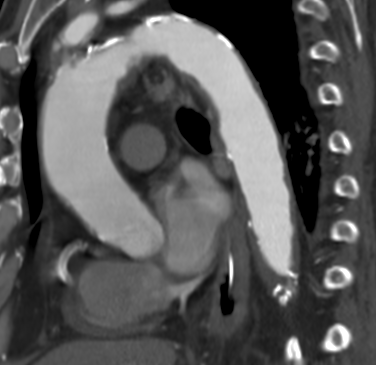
CT angiography, oblique sagittal view along the aortic arch.
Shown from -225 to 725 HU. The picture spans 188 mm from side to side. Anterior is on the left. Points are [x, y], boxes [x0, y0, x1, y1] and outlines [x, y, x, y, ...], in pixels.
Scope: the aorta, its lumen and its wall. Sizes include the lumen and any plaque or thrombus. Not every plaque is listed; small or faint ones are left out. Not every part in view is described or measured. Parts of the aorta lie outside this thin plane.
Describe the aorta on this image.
Aorta from the ascending part to the descending thoracic part [42, 14, 300, 307]: not aneurysmal, dissected or narrowed, greatest width here about 32 mm. Non-calcified wall material: outline [76, 44, 85, 45, 80, 49, 78, 56, 74, 53, 62, 64, 55, 62, 54, 57, 58, 55, 58, 51, 63, 46]; outline [183, 74, 192, 76, 200, 88, 205, 91, 217, 111, 217, 117, 199, 91, 182, 77]; outline [293, 243, 298, 246, 296, 250, 300, 254, 295, 287, 298, 291, 288, 301, 291, 287, 285, 283, 271, 287, 264, 281, 264, 274, 258, 270, 259, 259, 255, 257, 254, 247, 259, 247, 264, 260, 277, 274, 292, 278, 295, 275, 291, 268]. Calcified plaque: [90, 49]; [153, 19]; [185, 19]; [228, 44]; [278, 288]; [291, 274].